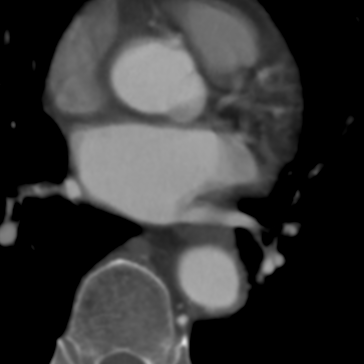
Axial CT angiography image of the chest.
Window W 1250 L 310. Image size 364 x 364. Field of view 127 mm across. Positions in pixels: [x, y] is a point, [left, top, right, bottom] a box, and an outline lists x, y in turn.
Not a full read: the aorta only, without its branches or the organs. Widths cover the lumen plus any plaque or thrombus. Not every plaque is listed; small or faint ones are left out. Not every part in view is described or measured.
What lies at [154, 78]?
Lumen of the proximal ascending aorta.
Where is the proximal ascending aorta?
Outline [143, 38, 157, 38, 174, 49, 186, 57, 200, 75, 206, 97, 202, 109, 190, 121, 176, 121, 167, 114, 136, 110, 114, 92, 111, 85, 114, 60, 126, 46].
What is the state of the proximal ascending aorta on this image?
Not aneurysmal, dissected or narrowed.
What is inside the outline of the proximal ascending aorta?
Lumen: about 490 HU.
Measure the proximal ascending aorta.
Short axis about 25 mm (oblique cut).
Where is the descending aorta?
Outline [193, 247, 219, 247, 232, 257, 238, 274, 238, 298, 230, 307, 205, 309, 192, 302, 182, 290, 178, 264, 182, 255].
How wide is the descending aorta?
Short axis about 20 mm (oblique cut).
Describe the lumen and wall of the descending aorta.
Lumen: near 480 HU.
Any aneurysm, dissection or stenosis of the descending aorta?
Single lumen, without aneurysm or stenosis.